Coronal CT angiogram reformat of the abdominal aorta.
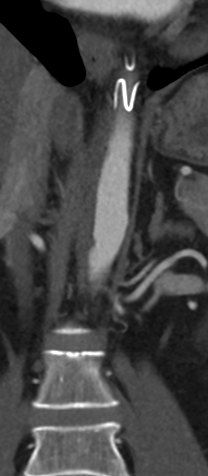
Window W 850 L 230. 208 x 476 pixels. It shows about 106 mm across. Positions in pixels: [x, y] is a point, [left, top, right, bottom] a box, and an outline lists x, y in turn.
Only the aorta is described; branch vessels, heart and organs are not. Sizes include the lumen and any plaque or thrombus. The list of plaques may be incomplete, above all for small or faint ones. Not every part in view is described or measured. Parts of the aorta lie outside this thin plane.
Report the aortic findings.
Aorta from the descending thoracic part to the abdominal part [78, 103, 136, 291]: single lumen, without aneurysm or stenosis, greatest width here about 22 mm. Lumen: outline [120, 122, 127, 124, 126, 130, 130, 140, 126, 199, 127, 222, 122, 239, 110, 263, 96, 276, 92, 276, 90, 253, 96, 243, 94, 232, 98, 187, 104, 162, 109, 154, 109, 142], about 340 HU. Non-calcified wall material: outline [111, 103, 121, 107, 134, 103, 130, 111, 136, 123, 129, 127, 121, 118, 108, 142, 97, 187, 90, 278, 110, 269, 102, 285, 84, 291, 78, 257, 84, 241, 78, 237, 90, 183, 84, 179, 92, 159, 88, 147], about 50 HU.